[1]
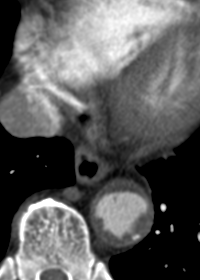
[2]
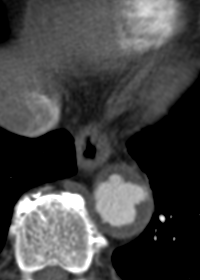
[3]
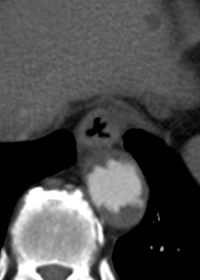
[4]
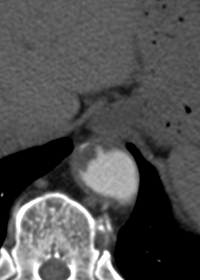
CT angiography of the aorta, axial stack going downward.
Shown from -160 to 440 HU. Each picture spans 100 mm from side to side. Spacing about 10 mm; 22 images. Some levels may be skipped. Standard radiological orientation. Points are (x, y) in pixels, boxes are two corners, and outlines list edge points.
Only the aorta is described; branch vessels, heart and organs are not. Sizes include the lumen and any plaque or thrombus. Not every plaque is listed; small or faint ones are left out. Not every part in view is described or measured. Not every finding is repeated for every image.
Image 2. Descending aorta (93, 165)-(149, 238): not aneurysmal, dissected or narrowed, about 28 mm wide, cut at a slant. Contrast-filled lumen: (115, 201). Non-calcified wall material: (128, 175), along the anterior wall; (140, 219), on the left posterior side.
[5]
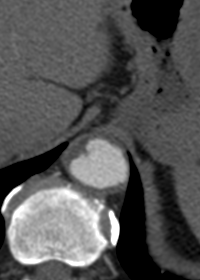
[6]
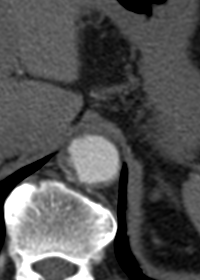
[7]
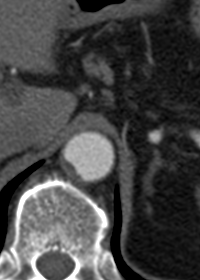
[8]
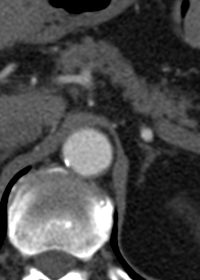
Image 6. Aorta (60, 136)-(117, 182): not aneurysmal, dissected or narrowed, about 24 mm wide, cut at a slant. Non-calcified wall material: (67, 165), along the right wall.
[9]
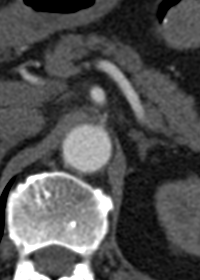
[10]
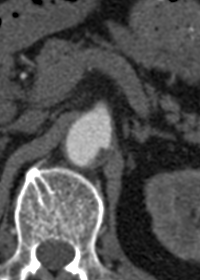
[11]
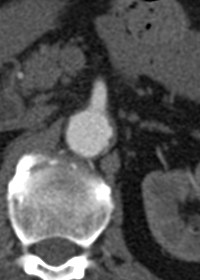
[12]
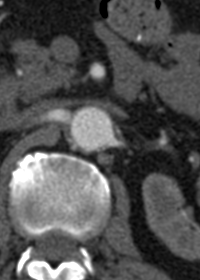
Image 11. Abdominal aorta (67, 105)-(116, 156): no aneurysm, dissection or stenosis, about 25 mm across. Non-calcified wall material: (112, 139), along the left wall.
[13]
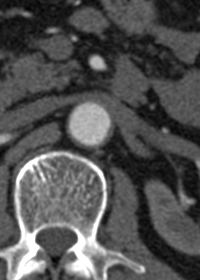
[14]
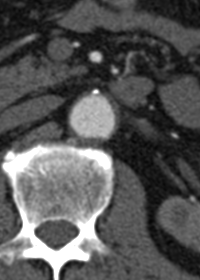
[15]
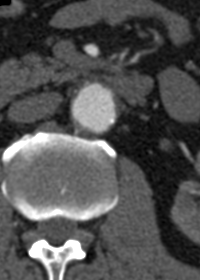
Image 15. Abdominal aorta (72, 84)-(113, 131): no aneurysm, dissection or stenosis, diameter about 22 mm.
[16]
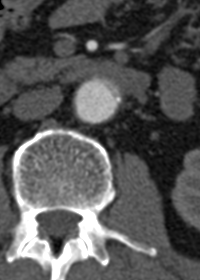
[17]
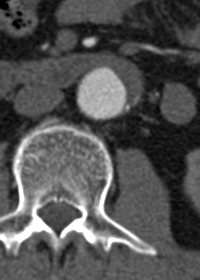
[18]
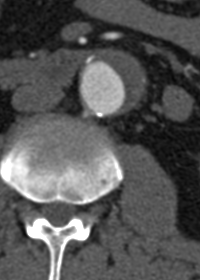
Image 18. Abdominal aorta (82, 49)-(142, 114): aneurysmal dilatation, measuring 34 by 30 mm. Contrast-filled lumen: (102, 89), along the right posterior wall. Non-calcified wall material: (126, 68), along the left anterior wall.
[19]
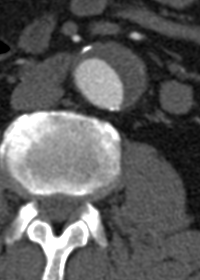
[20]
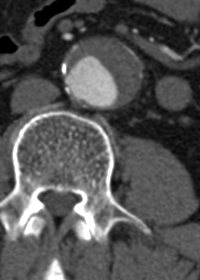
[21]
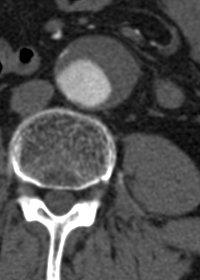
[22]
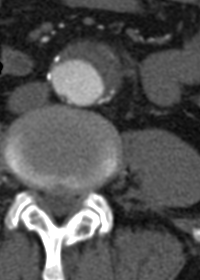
Image 19. Abdominal aorta (74, 44)-(144, 110): aneurysmal dilatation, measuring 36 by 32 mm. Contrast-filled lumen: (98, 82), along the right posterior wall. Non-calcified wall material: (125, 68), on the left anterior side. Calcified plaque: (112, 108), along the posterior wall.
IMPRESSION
Aneurysm of the abdominal aorta, seen from images 17 to 22, widest on image 20 (short axis about 38 mm). Calcified plaque and non-calcified plaque or thrombus.